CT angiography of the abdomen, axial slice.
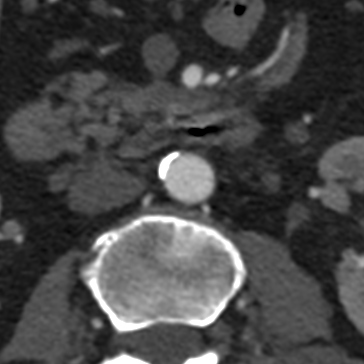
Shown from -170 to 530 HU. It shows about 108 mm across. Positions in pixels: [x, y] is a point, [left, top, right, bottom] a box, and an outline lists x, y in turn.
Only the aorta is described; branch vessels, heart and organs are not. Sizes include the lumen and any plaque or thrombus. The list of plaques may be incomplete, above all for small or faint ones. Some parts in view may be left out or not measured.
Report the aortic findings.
Abdominal aorta [160, 152, 211, 201]: single lumen, without aneurysm or stenosis, measuring 17 by 14 mm. Contrast-filled lumen: [191, 179]. Calcified plaque: [163, 167], on the right anterior side.